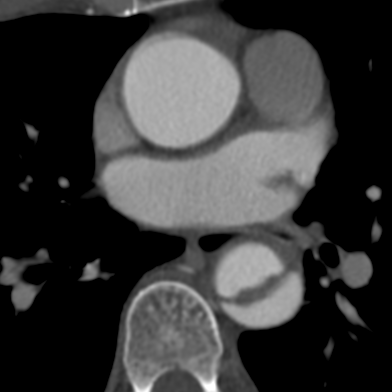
Transverse CT angiography image through the chest.
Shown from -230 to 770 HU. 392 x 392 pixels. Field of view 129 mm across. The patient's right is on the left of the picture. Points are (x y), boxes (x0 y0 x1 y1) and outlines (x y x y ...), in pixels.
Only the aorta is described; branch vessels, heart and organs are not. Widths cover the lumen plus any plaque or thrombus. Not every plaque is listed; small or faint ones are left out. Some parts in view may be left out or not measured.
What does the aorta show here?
Proximal ascending aorta (123 34 240 146): borderline in width, below aneurysm size; no dissection or stenosis, about 38 mm across.
Descending thoracic aorta (215 243 301 327): dissected, with a true and a false lumen, measuring 30 by 26 mm. True lumen: outline (243 243 268 245 281 260 283 270 267 277 258 287 243 289 233 297 221 297 215 287 217 265 227 251), along the right anterior wall. False lumen: outline (291 271 301 280 301 301 280 323 251 327 239 323 223 309 223 302 244 306 262 300), along the left posterior wall, about 420 HU.
The ascending aorta is spared here and on the rest of the scan: Stanford type B.